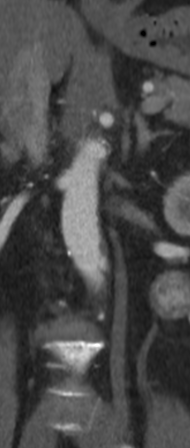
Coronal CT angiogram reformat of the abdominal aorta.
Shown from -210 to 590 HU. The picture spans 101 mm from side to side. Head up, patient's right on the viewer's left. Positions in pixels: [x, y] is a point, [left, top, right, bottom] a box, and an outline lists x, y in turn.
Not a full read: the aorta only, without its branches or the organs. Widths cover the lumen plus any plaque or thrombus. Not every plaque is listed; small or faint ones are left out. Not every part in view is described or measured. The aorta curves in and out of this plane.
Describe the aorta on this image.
Abdominal aorta outline [88, 141, 98, 143, 97, 213, 107, 245, 108, 255, 103, 258, 111, 267, 104, 283, 108, 286, 103, 288, 87, 286, 97, 283, 71, 264, 75, 259, 65, 246, 63, 228, 66, 191, 59, 185, 60, 174, 73, 167, 84, 147, 81, 144]: single lumen, without aneurysm or stenosis, greatest width here about 20 mm. Non-calcified wall material: [98, 208]; outline [100, 236, 103, 237, 107, 245, 105, 256, 102, 256, 99, 250]; outline [106, 266, 110, 266, 111, 269, 108, 271, 109, 276, 104, 283, 106, 286, 100, 288, 99, 285, 103, 281, 100, 271, 104, 270].